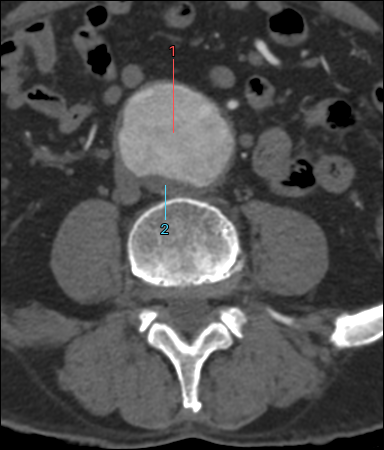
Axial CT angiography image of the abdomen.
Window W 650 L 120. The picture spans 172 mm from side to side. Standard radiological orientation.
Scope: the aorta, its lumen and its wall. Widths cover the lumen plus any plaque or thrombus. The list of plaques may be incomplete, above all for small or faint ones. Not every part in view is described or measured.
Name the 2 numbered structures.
1. Patent lumen of the abdominal aorta.
2. Non-calcified plaque or thrombus in the abdominal aorta.
Aneurysm of the abdominal aorta. Non-calcified plaque or thrombus.